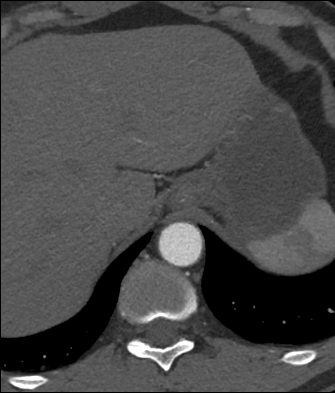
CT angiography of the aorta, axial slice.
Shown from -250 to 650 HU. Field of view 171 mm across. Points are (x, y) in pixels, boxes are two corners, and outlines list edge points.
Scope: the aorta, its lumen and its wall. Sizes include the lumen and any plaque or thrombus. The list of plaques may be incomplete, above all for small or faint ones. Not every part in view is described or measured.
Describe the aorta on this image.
Aorta (160, 223)-(201, 265): not aneurysmal, dissected or narrowed, measuring 23 by 22 mm.